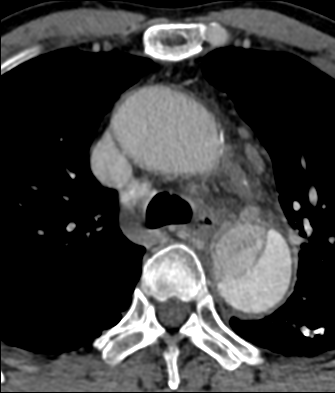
Transverse CT angiography image through the chest.
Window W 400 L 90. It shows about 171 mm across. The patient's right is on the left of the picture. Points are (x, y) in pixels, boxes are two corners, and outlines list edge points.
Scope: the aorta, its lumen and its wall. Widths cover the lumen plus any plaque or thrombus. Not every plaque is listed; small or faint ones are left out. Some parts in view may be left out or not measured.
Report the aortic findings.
Ascending aorta (111, 88)-(222, 173): mildly dilated, about 41 mm wide, cut at a slant.
Descending thoracic aorta (214, 223)-(291, 312): dissected, with a true and a false lumen, 46 x 40 mm. True lumen: outline (238, 223) (242, 225) (249, 223) (264, 229) (264, 234) (261, 236) (264, 240) (261, 248) (263, 251) (261, 254) (258, 252) (256, 254) (256, 261) (247, 270) (227, 281) (222, 281) (220, 278) (217, 279) (215, 274) (214, 256) (217, 254) (215, 245), on the right anterior side. False lumen: outline (270, 229) (274, 229) (283, 237) (290, 252) (289, 283) (282, 298) (266, 311) (245, 312) (229, 304) (220, 294) (217, 285) (236, 278) (257, 261) (265, 250) (265, 234), along the left posterior wall, about 180 HU.
The ascending aorta is spared here and on the rest of the scan: Stanford type B.